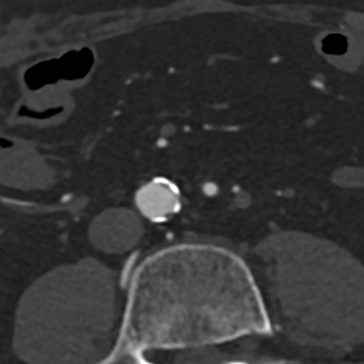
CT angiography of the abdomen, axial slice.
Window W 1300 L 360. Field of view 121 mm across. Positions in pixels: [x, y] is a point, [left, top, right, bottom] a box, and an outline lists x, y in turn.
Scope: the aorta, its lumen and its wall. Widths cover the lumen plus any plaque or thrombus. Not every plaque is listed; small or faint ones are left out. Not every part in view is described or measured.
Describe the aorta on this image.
Abdominal aorta: outline [154, 177, 166, 177, 179, 188, 181, 210, 166, 225, 154, 225, 137, 204, 137, 192]
- finding: no aneurysm, dissection or stenosis
- size: diameter about 15 mm
- contrast-filled lumen: outline [148, 183, 163, 185, 177, 198, 163, 217, 149, 218, 137, 204, 137, 192], about 520 HU
- wall calcification: [159, 219], on the posterior side; [174, 188], on the left anterior side